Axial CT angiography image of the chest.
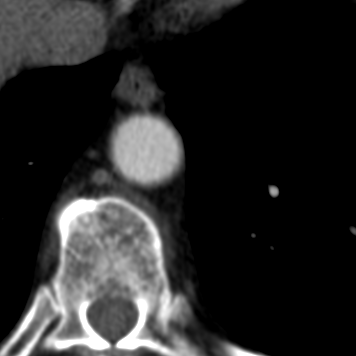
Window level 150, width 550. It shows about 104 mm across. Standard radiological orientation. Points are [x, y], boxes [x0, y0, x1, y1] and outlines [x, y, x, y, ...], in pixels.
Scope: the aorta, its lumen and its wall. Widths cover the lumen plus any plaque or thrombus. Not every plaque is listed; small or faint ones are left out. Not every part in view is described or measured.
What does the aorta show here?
Descending aorta: [111, 113, 183, 185]
- finding: single lumen, without aneurysm or stenosis
- size: diameter about 22 mm